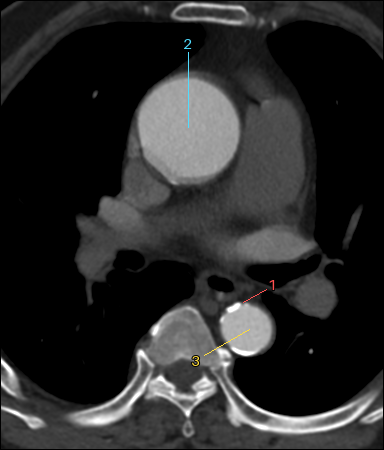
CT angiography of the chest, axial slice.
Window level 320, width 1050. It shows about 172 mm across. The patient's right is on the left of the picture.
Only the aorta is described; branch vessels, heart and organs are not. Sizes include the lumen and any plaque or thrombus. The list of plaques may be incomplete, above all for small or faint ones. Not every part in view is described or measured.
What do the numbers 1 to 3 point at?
1. Calcified plaque in the descending aorta.
2. Lumen of the ascending aorta.
3. Lumen of the descending aorta.
Aneurysm of the ascending aorta. Aortic wall calcification.